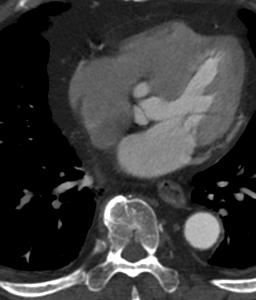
Transverse CT angiography image through the chest.
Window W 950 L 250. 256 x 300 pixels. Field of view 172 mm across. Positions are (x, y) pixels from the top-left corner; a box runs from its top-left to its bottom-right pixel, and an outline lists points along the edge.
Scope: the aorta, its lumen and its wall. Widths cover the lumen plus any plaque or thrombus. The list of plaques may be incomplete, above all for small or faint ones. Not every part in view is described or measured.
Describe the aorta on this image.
Descending aorta outline (197, 214) (210, 215) (215, 219) (218, 225) (218, 232) (215, 240) (208, 246) (194, 245) (186, 236) (186, 224): no aneurysm, dissection or stenosis, measuring 23 by 22 mm. Patent lumen: near 450 HU.